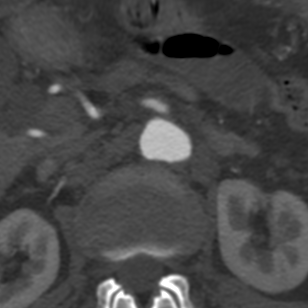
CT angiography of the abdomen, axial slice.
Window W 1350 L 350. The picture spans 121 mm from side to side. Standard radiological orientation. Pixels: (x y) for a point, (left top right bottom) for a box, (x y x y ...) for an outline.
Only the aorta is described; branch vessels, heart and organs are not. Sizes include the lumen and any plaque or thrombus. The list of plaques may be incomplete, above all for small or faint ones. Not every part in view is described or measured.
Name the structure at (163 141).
Lumen of the abdominal aorta.
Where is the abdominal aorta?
Outline (152 118 168 120 188 135 190 155 185 160 149 160 142 155 140 136).
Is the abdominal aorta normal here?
No aneurysm, dissection or stenosis.
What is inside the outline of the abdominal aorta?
Lumen: near 650 HU.
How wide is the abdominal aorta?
Measuring 21 by 17 mm.